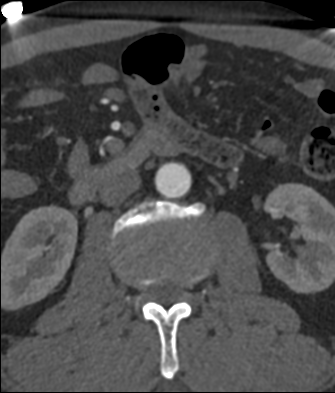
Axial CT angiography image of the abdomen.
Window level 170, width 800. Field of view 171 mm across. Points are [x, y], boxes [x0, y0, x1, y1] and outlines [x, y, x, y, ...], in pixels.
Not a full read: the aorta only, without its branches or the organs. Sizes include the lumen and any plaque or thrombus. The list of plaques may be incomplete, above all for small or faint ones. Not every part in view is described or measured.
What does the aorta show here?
Abdominal aorta: [156, 164, 189, 197]
- finding: no aneurysm, dissection or stenosis
- size: measuring 18 by 17 mm